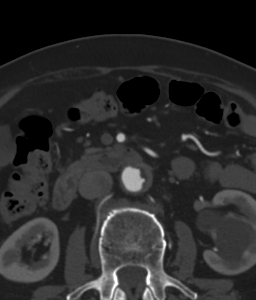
Axial CT angiography image of the abdomen.
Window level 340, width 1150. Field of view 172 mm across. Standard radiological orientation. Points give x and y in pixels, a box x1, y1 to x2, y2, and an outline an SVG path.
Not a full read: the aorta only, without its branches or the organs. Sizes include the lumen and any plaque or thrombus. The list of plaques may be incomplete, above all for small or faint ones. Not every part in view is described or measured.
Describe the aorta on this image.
Abdominal aorta x1=120 y1=163 x2=151 y2=192: not aneurysmal, dissected or narrowed, measuring 22 by 20 mm. Lumen: outline M127 166L138 168L140 176L144 179L142 187L138 191L127 190L121 180L122 171Z, on the right side. Non-calcified wall material: (x=145, y=173), along the left wall, near 60 HU.